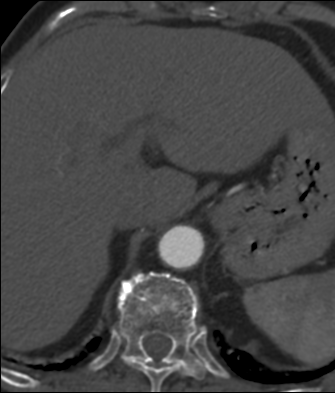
Transverse CT angiography image through the aorta.
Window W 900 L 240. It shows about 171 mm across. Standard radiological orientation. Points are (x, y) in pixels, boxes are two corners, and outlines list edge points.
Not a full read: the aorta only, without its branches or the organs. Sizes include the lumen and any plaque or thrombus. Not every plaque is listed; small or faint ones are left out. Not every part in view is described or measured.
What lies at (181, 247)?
Lumen of the aorta.
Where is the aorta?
(159, 225)-(203, 268).
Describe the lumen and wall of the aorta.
Lumen: near 390 HU.
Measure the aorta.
About 23 mm across.
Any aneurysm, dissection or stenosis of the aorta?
Single lumen, without aneurysm or stenosis.